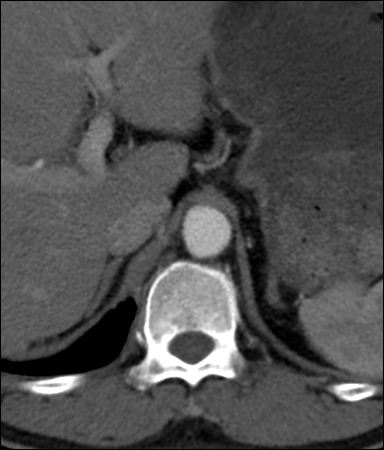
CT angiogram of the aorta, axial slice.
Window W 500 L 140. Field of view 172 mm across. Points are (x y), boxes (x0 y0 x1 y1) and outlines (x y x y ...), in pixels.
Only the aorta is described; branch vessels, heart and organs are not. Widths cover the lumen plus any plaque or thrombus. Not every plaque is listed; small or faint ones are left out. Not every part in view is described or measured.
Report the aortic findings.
Aorta: (185 207 228 255)
- finding: unremarkable
- size: measuring 22 by 20 mm
- lumen: about 230 HU